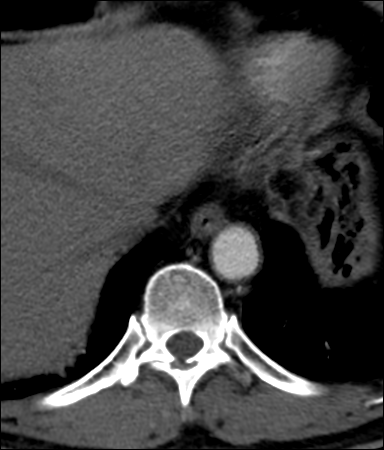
CT angiography of the aorta, axial slice.
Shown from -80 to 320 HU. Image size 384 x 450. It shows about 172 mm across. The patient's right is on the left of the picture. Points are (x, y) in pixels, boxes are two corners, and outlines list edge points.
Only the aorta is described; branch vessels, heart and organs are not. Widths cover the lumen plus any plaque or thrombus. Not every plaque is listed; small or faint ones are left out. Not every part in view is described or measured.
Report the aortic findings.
Aorta: outline (236, 222) (245, 222) (249, 225) (260, 236) (263, 249) (263, 263) (257, 276) (245, 284) (228, 284) (222, 281) (207, 260) (209, 240)
- finding: single lumen, without aneurysm or stenosis
- size: diameter about 27 mm
- lumen: outline (232, 227) (248, 231) (252, 235) (257, 261) (250, 273) (228, 278) (216, 269) (213, 245) (220, 233)
- non-calcified wall material: (211, 242), along the right wall; (245, 279), along the posterior wall